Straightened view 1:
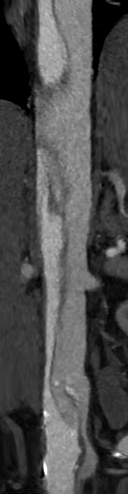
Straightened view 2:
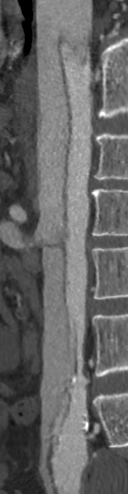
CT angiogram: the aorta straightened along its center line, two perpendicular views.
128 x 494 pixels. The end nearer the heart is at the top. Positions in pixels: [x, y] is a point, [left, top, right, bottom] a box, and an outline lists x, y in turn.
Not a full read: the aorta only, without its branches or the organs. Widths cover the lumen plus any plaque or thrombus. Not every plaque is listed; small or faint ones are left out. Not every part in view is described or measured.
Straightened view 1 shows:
Aorta from the descending thoracic part to the abdominal part: [35, 0, 96, 493]
- finding: dissection, with two lumens
- true lumen: outline [38, 0, 53, 0, 52, 11, 62, 22, 60, 32, 63, 44, 57, 55, 55, 73, 51, 77, 52, 81, 57, 78, 59, 83, 53, 89, 42, 82, 37, 64]; outline [39, 151, 53, 153, 58, 164, 53, 168, 56, 173, 45, 193, 49, 195, 47, 207, 58, 217, 56, 229, 63, 235, 59, 246, 63, 270, 50, 278, 43, 268, 40, 228, 37, 226]; outline [48, 280, 61, 284, 58, 310, 64, 309, 66, 330, 52, 342, 51, 384, 58, 384, 66, 409, 80, 415, 74, 427, 81, 451, 64, 493, 48, 493, 43, 479, 43, 424, 50, 414, 40, 392]
- false lumen: [65, 123]; outline [71, 475, 74, 476, 74, 493, 65, 493]; outline [85, 439, 89, 442, 96, 461, 94, 469, 83, 478, 79, 474, 86, 458]
- calcified plaque: [45, 413]; [45, 466]
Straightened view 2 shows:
Aorta from the descending thoracic part to the abdominal part: [30, 0, 93, 493]
- finding: dissection, with two lumens
- true lumen: [69, 458]
- false lumen: [53, 27]; [59, 489]
- calcified plaque: [86, 425]
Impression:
Dissection of the descending thoracic aorta and abdominal aorta. Aortic wall calcification.